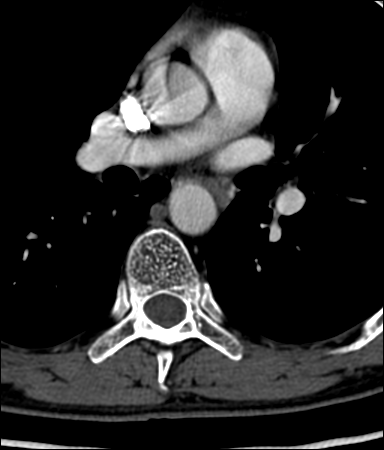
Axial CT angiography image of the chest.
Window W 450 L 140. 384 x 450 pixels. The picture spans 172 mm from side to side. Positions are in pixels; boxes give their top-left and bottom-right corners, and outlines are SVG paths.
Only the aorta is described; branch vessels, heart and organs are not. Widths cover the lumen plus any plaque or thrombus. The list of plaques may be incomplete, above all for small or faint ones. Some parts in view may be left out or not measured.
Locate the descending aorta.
x1=170 y1=182 x2=215 y2=231.
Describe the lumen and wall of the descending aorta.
Contrast-filled lumen: about 200 HU.
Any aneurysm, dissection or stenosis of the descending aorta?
No aneurysm, dissection or stenosis.
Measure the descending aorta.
Measuring 24 by 20 mm.